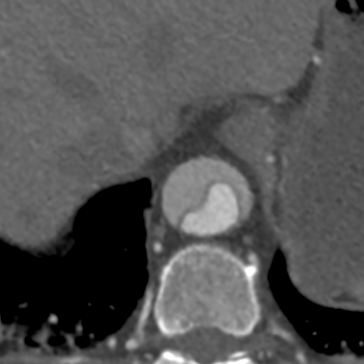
Transverse CT angiography image through the aorta.
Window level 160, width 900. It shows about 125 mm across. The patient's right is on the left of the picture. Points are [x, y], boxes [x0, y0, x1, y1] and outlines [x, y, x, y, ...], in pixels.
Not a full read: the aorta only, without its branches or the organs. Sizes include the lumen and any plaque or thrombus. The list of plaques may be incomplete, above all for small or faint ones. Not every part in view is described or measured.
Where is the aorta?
[164, 160, 247, 234].
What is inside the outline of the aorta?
True lumen: [216, 213], on the left posterior side. False lumen: [190, 178], on the right anterior side, near 210 HU.
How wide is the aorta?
About 27 mm across.
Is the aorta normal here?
Dissection.